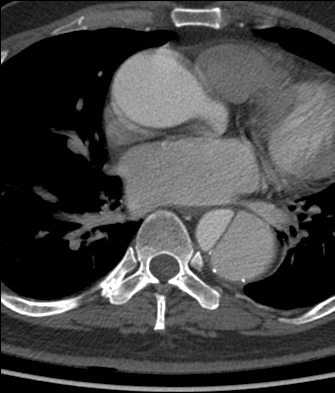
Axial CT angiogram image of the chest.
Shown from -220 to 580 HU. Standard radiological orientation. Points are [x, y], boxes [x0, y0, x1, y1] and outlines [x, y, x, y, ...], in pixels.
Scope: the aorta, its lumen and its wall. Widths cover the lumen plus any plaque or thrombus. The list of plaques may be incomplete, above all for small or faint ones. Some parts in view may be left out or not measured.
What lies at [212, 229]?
True lumen of the descending aorta.
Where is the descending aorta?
[195, 208, 273, 282].
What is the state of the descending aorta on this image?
Dissected, with a true and a false lumen.
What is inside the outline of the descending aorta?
True lumen: outline [219, 208, 229, 208, 236, 215, 224, 234, 213, 268, 209, 255, 212, 249, 204, 251, 199, 246, 195, 231, 199, 220, 206, 212], along the right anterior wall. False lumen: outline [240, 211, 256, 215, 266, 223, 266, 229, 271, 229, 273, 235, 273, 256, 268, 266, 253, 278, 245, 281, 241, 277, 238, 281, 231, 281, 220, 277, 216, 273, 215, 262, 221, 251, 225, 234], on the left posterior side, near 220 HU. Calcified plaque: [214, 270], on the right posterior side; [243, 280], on the posterior side.